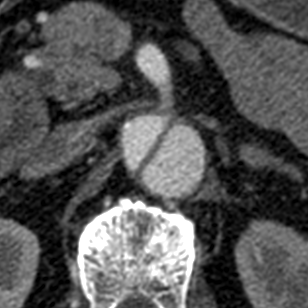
CT angiography of the abdomen, axial slice.
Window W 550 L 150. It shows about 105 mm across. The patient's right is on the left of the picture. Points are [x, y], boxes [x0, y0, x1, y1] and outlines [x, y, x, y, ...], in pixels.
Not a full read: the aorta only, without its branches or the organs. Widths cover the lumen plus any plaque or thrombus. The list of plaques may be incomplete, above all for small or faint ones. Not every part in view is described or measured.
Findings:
Abdominal aorta [121, 112, 202, 196]: dissection, with two lumens, 32 x 24 mm. True lumen: [140, 137], on the right anterior side, about 270 HU. False lumen: outline [174, 126, 190, 128, 200, 140, 202, 172, 188, 192, 164, 196, 145, 184, 143, 171], on the left posterior side, about 240 HU.
Summary:
Dissection of the abdominal aorta.